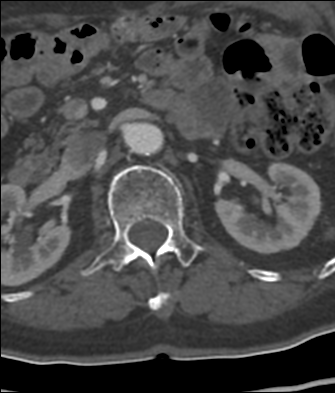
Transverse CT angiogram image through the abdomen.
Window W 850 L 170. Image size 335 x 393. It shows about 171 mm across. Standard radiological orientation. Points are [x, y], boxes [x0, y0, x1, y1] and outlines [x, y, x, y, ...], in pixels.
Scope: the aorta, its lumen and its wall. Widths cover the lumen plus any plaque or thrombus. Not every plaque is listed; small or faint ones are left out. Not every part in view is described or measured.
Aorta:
Abdominal aorta [123, 123, 161, 154]: not aneurysmal, dissected or narrowed, about 16 mm wide, cut at a slant. Contrast-filled lumen: about 310 HU.
Conclusion:
No aneurysm, dissection or stenosis here.